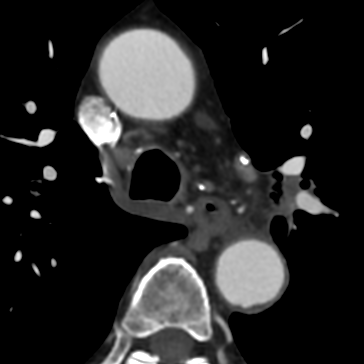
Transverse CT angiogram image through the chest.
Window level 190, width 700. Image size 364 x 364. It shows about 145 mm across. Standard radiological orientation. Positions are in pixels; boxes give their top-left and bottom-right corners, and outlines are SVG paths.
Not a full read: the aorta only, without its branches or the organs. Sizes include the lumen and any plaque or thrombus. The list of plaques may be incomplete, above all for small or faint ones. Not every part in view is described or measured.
Findings:
Ascending aorta outline M134 26L152 27L164 34L177 45L190 63L192 95L188 104L170 117L154 119L129 114L110 98L102 85L100 60L105 48Z: borderline in width, below aneurysm size; no dissection or stenosis, diameter about 37 mm.
Descending aorta outline M241 241H257L269 246L277 254L282 266L281 285L258 309H245L230 302L216 281L221 255Z: single lumen, without aneurysm or stenosis, diameter about 27 mm. Non-calcified plaque or thrombus: (x=256, y=306), on the posterior side.
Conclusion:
Borderline calibre of the ascending aorta. Atherosclerosis, with non-calcified plaque or thrombus.